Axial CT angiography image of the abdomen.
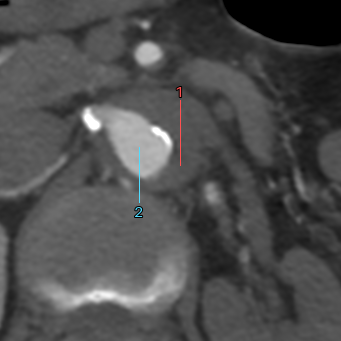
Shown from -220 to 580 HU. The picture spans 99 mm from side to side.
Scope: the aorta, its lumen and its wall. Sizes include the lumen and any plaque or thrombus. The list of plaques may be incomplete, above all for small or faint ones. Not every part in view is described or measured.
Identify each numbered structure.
1. False lumen of the abdominal aorta.
2. True lumen of the abdominal aorta.
Dissection of the abdominal aorta.